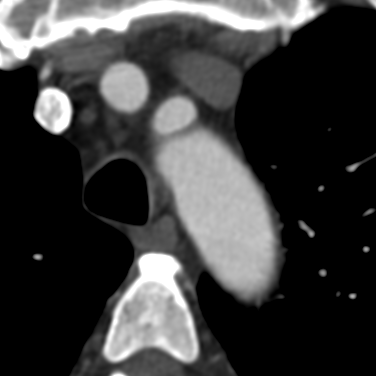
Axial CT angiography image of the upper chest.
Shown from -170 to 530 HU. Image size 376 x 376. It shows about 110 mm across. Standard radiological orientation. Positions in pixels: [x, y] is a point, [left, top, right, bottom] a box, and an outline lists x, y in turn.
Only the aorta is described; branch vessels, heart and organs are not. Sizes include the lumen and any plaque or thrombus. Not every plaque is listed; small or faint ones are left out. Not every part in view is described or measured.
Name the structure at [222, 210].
Lumen of the aortic arch.
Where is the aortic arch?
[157, 131, 273, 291].
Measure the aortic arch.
Cut lengthwise, about 23 mm wide.
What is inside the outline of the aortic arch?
Lumen: about 340 HU.
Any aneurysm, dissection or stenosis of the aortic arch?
Not aneurysmal, dissected or narrowed.